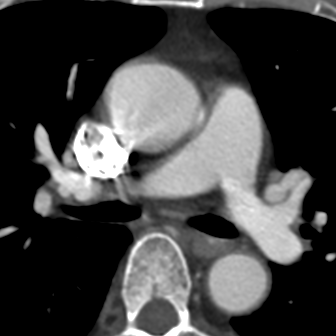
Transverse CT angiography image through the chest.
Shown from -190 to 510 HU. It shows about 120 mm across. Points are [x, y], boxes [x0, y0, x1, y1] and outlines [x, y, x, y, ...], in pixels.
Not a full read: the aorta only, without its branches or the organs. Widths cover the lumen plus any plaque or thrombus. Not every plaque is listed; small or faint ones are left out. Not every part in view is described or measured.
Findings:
Ascending aorta [107, 65, 199, 146]: single lumen, without aneurysm or stenosis, measuring 33 by 28 mm. Lumen: near 320 HU.
Descending thoracic aorta [211, 254, 264, 310]: no aneurysm, dissection or stenosis, diameter about 20 mm.
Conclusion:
No aneurysm, dissection or stenosis here.